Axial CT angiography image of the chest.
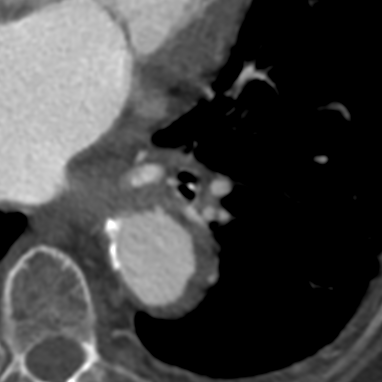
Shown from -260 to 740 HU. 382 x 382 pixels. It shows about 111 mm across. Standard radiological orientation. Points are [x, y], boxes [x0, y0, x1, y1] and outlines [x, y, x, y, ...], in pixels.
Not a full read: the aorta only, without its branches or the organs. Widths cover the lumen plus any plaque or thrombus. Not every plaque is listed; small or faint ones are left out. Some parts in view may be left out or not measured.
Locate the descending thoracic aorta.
[104, 209, 211, 311].
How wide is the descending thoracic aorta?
Short axis about 26 mm (oblique cut).
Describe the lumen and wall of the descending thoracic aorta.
Patent lumen: outline [143, 209, 162, 218, 171, 215, 193, 237, 195, 272, 186, 283, 184, 294, 164, 307, 149, 307, 141, 302, 118, 274, 125, 219, 115, 218, 112, 213]. Non-calcified wall material: outline [196, 235, 211, 253, 211, 281, 200, 289, 202, 294, 193, 304, 166, 311, 167, 305, 185, 294, 187, 283, 196, 272], on the left posterior side. Wall calcification: [111, 224], along the right anterior wall.
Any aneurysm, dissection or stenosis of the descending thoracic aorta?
No aneurysm, dissection or stenosis.